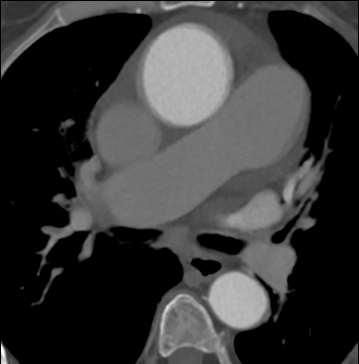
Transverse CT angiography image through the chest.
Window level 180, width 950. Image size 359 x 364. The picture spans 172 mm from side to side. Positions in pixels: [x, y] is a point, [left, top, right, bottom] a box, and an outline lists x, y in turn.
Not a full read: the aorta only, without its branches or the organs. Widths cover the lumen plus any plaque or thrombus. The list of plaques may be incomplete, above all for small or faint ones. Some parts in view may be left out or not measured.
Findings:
Ascending aorta [144, 29, 225, 122]: mildly dilated, diameter about 42 mm.
Descending thoracic aorta [210, 273, 264, 325]: single lumen, without aneurysm or stenosis, about 25 mm across. Patent lumen: about 380 HU.
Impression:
Mild dilatation of the ascending aorta.